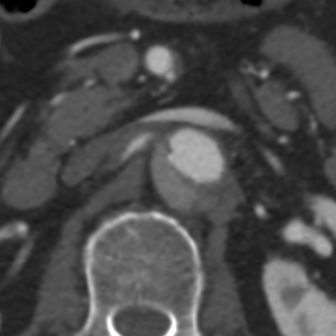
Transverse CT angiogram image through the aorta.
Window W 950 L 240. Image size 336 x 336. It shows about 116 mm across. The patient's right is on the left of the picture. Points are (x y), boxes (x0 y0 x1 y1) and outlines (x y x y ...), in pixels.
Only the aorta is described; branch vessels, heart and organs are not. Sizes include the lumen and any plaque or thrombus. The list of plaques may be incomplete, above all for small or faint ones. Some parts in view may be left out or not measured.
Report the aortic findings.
Aorta outline (180 130 205 134 217 146 223 159 223 185 200 208 176 208 164 202 148 182 148 160 154 148): dissection, 28 x 26 mm. True lumen: (196 156), on the left anterior side. False lumen: outline (150 157 154 157 159 167 184 188 201 196 212 194 213 198 200 208 176 208 164 202 148 182), on the right posterior side, about 170 HU. Non-calcified plaque or thrombus: outline (182 176 195 184 222 178 223 185 219 191 201 195 184 187), on the left posterior side, near 100 HU.